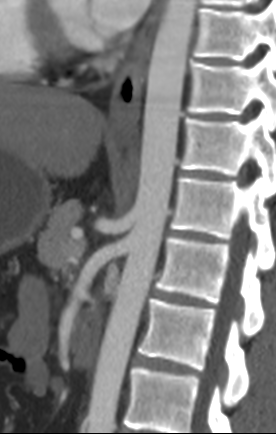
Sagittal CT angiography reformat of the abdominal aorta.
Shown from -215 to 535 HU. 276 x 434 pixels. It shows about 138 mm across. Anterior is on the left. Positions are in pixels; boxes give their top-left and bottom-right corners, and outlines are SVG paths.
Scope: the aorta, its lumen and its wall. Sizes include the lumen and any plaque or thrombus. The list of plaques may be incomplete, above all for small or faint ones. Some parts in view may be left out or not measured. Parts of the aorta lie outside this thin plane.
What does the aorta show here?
Aorta from the descending thoracic part to the abdominal part outline M168 0L198 3L186 45L167 213L153 277L119 384L114 427L111 432H87L85 420L100 349L128 258L120 242L132 227L123 217L132 211L138 197L148 75Z: unremarkable, greatest width here about 18 mm.